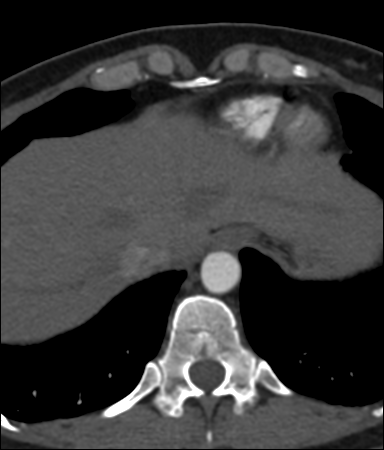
Transverse CT angiography image through the aorta.
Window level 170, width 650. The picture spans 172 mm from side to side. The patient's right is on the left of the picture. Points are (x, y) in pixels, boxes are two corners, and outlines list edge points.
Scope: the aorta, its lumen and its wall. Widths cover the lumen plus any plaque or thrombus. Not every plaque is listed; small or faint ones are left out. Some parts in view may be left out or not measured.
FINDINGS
Aorta (203, 254)-(237, 291): normal, measuring 18 by 16 mm.
Impression:
Normal aorta here.